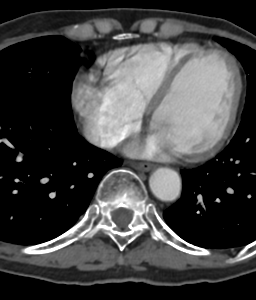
Axial CT angiogram image of the chest.
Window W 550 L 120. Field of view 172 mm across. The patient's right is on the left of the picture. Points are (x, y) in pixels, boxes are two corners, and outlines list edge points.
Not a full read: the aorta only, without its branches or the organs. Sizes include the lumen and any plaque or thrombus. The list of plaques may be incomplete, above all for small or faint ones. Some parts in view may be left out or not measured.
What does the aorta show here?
Descending aorta: outline (159, 168) (170, 169) (174, 171) (179, 178) (179, 192) (171, 200) (159, 198) (151, 189) (150, 178)
- finding: single lumen, without aneurysm or stenosis
- size: about 21 mm across